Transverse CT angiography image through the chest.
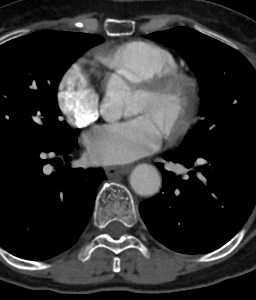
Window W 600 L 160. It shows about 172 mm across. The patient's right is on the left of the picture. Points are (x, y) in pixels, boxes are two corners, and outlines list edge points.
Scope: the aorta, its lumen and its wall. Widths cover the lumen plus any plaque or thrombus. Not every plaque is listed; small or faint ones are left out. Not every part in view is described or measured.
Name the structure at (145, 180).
Contrast-filled lumen of the descending thoracic aorta.
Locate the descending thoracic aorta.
(131, 165)-(159, 194).
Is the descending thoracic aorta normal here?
Single lumen, without aneurysm or stenosis.
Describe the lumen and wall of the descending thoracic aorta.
Contrast-filled lumen: near 230 HU.
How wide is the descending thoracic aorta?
Diameter about 20 mm.